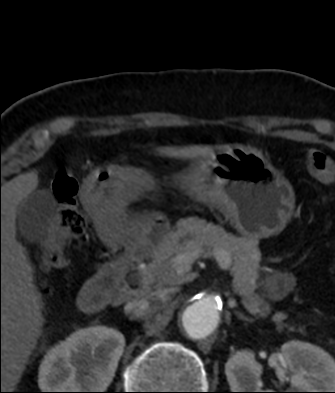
CT angiography of the abdomen, axial slice.
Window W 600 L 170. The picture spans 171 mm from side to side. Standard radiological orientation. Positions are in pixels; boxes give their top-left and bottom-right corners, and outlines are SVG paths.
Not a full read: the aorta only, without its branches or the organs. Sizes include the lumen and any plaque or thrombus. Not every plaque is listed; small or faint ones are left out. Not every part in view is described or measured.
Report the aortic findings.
Abdominal aorta x1=177 y1=296 x2=219 y2=337: not aneurysmal, dissected or narrowed, short axis about 19 mm (oblique cut). Patent lumen: (x=200, y=319). Non-calcified plaque or thrombus: (x=182, y=328), on the right posterior side. Calcified plaque: (x=198, y=296), along the anterior wall; (x=218, y=300), along the left anterior wall.